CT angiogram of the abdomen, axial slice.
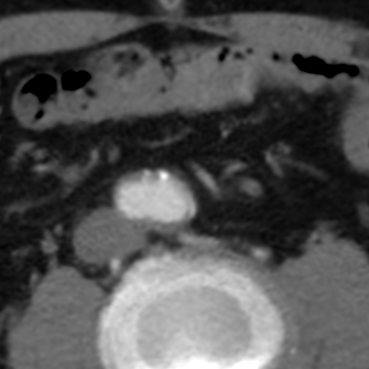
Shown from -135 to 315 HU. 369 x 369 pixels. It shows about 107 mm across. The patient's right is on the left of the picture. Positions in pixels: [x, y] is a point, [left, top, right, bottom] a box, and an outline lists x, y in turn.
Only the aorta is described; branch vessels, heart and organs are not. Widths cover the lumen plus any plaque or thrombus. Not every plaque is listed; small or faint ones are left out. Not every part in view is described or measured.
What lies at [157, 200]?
Patent lumen of the abdominal aorta.
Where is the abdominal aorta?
[114, 165, 196, 231].
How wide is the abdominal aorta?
About 20 mm wide, cut at a slant.
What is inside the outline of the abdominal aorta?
Patent lumen: [157, 200]. Non-calcified plaque or thrombus: outline [142, 218, 161, 223, 180, 221, 181, 225, 170, 231, 152, 231, 142, 224], on the posterior side; outline [145, 165, 170, 165, 180, 170, 194, 184, 194, 197, 190, 198, 181, 184, 161, 169, 157, 174, 145, 171, 139, 180, 126, 180, 129, 172], along the anterior wall.
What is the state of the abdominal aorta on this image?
Single lumen, without aneurysm or stenosis.